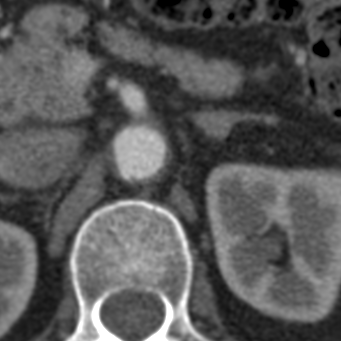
Transverse CT angiogram image through the aorta.
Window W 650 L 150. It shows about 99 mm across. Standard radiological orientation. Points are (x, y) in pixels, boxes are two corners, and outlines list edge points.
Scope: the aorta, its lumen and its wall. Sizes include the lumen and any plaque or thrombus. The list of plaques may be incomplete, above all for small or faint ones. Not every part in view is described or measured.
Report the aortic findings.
Aorta: (109, 121)-(170, 182)
- finding: no aneurysm, dissection or stenosis
- size: diameter about 18 mm
- lumen: outline (128, 126) (156, 130) (166, 145) (163, 164) (147, 178) (130, 178) (128, 170) (116, 161) (114, 140), near 280 HU